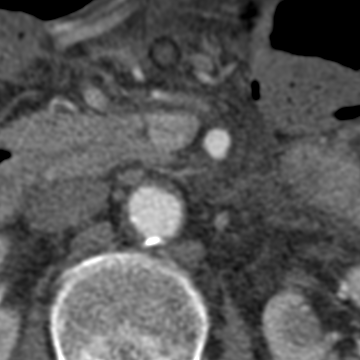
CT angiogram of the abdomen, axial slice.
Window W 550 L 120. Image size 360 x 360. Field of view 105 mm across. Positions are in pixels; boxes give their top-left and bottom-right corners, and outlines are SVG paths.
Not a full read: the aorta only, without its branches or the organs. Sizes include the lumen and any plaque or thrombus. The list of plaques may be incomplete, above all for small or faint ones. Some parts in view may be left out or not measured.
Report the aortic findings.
Abdominal aorta x1=123 y1=180 x2=182 y2=244: no aneurysm, dissection or stenosis, measuring 19 by 17 mm. Contrast-filled lumen: outline M142 185L170 192L182 204V222L172 237L164 240L154 230L137 232V220L128 214V199Z. Non-calcified plaque or thrombus: (x=167, y=187), on the anterior side. Wall calcification: (x=150, y=241), on the posterior side.